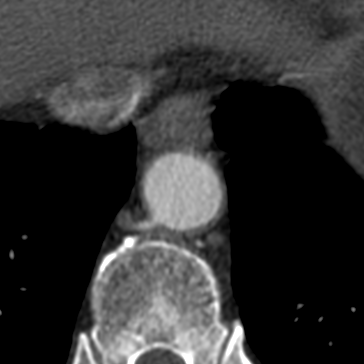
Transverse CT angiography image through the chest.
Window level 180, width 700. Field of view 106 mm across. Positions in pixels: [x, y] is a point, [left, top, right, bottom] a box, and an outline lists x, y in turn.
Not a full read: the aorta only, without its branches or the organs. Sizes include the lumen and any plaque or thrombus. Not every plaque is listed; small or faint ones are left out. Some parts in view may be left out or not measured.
Findings:
Descending thoracic aorta [141, 151, 221, 235]: no aneurysm, dissection or stenosis, diameter about 24 mm.
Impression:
No aneurysm, dissection or stenosis here.